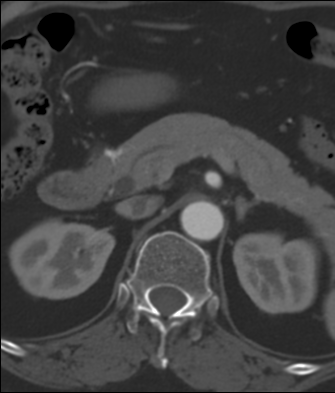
Axial CT angiogram image of the aorta.
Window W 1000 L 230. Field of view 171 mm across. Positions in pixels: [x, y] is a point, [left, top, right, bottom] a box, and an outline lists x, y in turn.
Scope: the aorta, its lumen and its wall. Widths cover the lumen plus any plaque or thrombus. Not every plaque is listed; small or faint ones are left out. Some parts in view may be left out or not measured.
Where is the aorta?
[181, 202, 223, 239].
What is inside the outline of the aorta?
Contrast-filled lumen: near 380 HU.
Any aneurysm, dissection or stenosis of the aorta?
Not aneurysmal, dissected or narrowed.
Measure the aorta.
Measuring 22 by 19 mm.